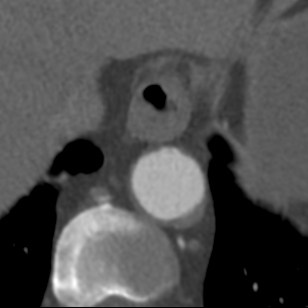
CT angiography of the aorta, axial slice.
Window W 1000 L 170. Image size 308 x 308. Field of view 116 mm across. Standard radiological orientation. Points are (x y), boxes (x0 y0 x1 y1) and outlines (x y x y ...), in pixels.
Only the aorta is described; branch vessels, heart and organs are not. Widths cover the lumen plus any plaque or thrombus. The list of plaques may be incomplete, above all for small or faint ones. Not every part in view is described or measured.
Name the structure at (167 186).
Lumen of the aorta.
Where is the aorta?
(133 151 205 225).
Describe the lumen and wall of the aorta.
Lumen: about 350 HU. Non-calcified wall material: (193 216), on the left posterior side, about 60 HU.
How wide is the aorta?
Diameter about 28 mm.
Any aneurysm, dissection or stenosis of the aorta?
No aneurysm, dissection or stenosis.